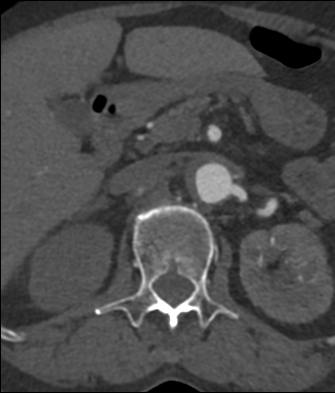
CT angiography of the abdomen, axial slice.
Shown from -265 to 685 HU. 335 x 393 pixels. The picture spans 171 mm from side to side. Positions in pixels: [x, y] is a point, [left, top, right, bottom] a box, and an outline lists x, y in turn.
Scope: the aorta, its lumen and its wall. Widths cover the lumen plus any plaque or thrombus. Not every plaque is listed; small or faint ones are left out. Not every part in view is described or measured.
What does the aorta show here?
Abdominal aorta outline [203, 159, 220, 162, 231, 178, 230, 191, 225, 197, 215, 202, 206, 202, 194, 197, 186, 184, 190, 166]: not aneurysmal, dissected or narrowed, about 23 mm across. Patent lumen: outline [207, 164, 222, 165, 231, 178, 230, 191, 225, 197, 215, 202, 206, 202, 200, 198, 198, 193, 197, 171]. Non-calcified wall material: outline [203, 159, 211, 159, 213, 162, 202, 165, 195, 172, 195, 187, 199, 195, 197, 198, 190, 193, 186, 184, 186, 176, 190, 166], on the right side.